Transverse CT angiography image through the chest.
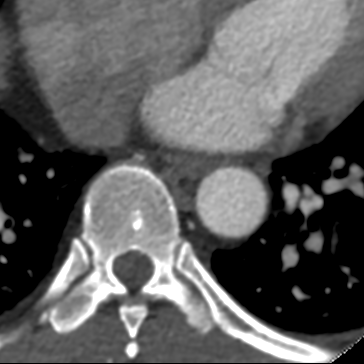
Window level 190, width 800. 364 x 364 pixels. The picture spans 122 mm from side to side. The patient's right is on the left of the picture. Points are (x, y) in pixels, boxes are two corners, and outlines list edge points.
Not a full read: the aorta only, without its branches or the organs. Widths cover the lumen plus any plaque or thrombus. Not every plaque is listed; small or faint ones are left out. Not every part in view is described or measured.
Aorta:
Descending thoracic aorta (197, 169)-(265, 235): unremarkable, diameter about 23 mm.
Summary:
Normal aorta here.